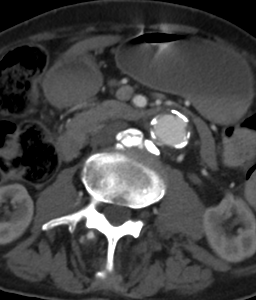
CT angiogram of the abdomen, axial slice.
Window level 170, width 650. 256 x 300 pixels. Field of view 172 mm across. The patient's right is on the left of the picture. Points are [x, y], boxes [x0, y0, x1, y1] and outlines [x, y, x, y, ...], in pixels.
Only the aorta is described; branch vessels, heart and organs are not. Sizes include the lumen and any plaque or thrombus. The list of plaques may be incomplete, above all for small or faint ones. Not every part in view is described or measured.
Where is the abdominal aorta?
Outline [167, 110, 180, 111, 189, 120, 190, 136, 182, 147, 173, 147, 167, 143, 157, 143, 151, 137, 152, 120].
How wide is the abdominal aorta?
Measuring 28 by 25 mm.
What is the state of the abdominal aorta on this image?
Mild dilatation; no dissection or stenosis.
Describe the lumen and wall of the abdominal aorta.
Patent lumen: [171, 130], near 280 HU. Wall calcification: [153, 122], on the right anterior side; [153, 135], on the right posterior side; [175, 112], along the left anterior wall; [183, 144], on the left posterior side.